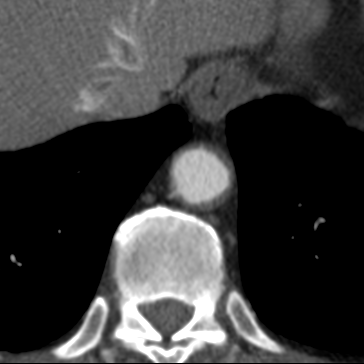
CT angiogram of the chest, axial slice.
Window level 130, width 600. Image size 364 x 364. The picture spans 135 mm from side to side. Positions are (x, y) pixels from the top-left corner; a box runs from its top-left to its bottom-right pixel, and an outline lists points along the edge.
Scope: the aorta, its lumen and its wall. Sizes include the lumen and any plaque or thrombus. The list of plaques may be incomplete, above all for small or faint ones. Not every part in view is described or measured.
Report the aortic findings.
Descending thoracic aorta: (167, 145)-(233, 208)
- finding: no aneurysm, dissection or stenosis
- size: measuring 25 by 24 mm
- lumen: (200, 175)
- non-calcified plaque or thrombus: (172, 184), on the right side; (213, 201), along the left posterior wall; (220, 156), along the left anterior wall